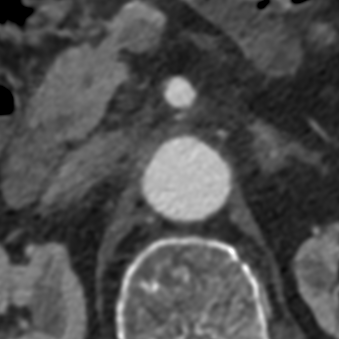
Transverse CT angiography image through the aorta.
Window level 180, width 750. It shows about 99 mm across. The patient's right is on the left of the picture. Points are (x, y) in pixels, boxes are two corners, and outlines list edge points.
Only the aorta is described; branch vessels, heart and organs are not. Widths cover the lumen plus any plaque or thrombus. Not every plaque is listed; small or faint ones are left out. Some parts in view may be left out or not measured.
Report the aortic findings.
Aorta (143, 136)-(230, 218): no aneurysm, dissection or stenosis, about 25 mm across.